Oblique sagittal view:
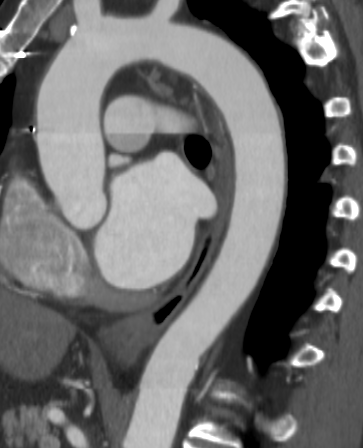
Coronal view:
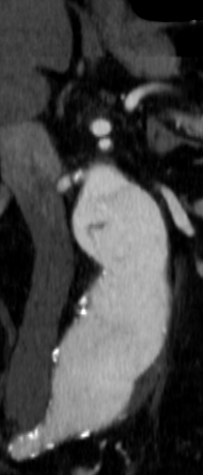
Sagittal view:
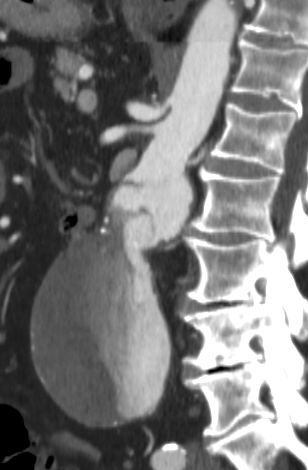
Oblique sagittal, coronal and sagittal CT reformats along the aorta.
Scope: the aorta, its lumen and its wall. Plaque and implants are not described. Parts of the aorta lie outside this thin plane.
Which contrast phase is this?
This is an arterial-phase CT angiogram. The aortic blood measures about 380 HU.